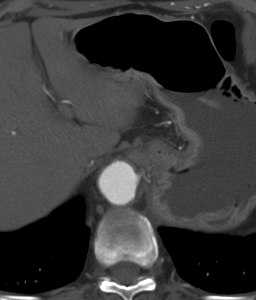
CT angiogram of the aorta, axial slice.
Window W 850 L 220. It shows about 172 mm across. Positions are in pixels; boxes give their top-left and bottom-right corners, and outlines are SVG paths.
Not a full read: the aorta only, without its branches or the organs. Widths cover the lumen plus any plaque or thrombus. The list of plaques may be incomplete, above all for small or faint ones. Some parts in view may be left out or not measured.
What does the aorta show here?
Aorta x1=98 y1=161 x2=138 y2=205: no aneurysm, dissection or stenosis, about 28 mm across.